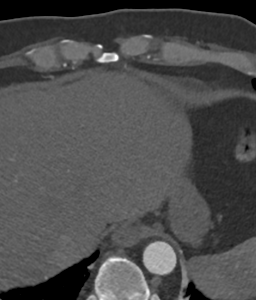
CT angiogram of the chest, axial slice.
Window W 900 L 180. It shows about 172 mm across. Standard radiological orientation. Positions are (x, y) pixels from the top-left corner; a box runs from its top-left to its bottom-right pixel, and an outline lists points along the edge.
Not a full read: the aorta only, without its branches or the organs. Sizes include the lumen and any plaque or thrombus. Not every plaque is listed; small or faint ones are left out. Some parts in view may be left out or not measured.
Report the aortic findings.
Descending thoracic aorta: outline (156, 241) (167, 243) (175, 253) (175, 265) (168, 273) (153, 273) (144, 265) (144, 250) (150, 243)
- finding: not aneurysmal, dissected or narrowed
- size: measuring 24 by 22 mm
- contrast-filled lumen: near 340 HU